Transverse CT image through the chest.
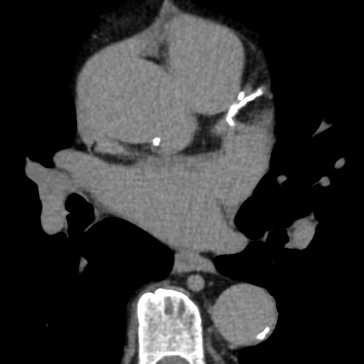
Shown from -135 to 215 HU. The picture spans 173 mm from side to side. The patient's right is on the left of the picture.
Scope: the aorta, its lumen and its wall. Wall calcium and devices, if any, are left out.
In view: ascending aorta and descending aorta.
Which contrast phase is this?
This is an unenhanced scan. Attenuation in the aorta is near 50 HU.
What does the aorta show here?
No aortic aneurysm.